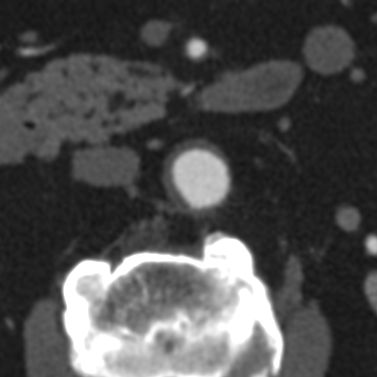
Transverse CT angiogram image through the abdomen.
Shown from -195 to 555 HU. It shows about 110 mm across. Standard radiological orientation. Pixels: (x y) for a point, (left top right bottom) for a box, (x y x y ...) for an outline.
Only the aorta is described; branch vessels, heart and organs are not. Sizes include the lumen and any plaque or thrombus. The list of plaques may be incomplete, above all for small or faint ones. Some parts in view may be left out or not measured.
Aorta:
Abdominal aorta (168 147 229 208): single lumen, without aneurysm or stenosis, diameter about 18 mm. Lumen: near 360 HU.
Conclusion:
No aneurysm, dissection or stenosis here.